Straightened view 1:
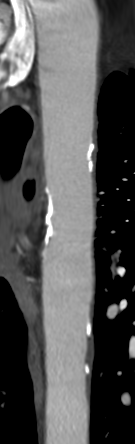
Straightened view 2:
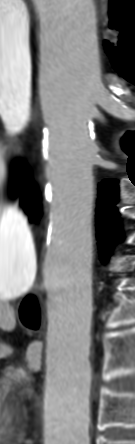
CT angiogram: the aorta straightened along its center line, two perpendicular views.
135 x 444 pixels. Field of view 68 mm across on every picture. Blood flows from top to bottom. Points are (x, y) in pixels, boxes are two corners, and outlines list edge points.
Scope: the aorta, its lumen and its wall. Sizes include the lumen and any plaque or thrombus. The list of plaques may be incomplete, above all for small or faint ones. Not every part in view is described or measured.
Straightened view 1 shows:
Aorta from the ascending part to the descending thoracic part (35, 0)-(98, 443): single lumen, without aneurysm or stenosis, greatest width here about 30 mm. Non-calcified plaque or thrombus: (88, 356). Wall calcification: (49, 231); (87, 370); (88, 330); (91, 147).
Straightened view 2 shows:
Aorta from the ascending part to the descending thoracic part (32, 0)-(109, 443): single lumen, without aneurysm or stenosis, up to about 32 mm wide on this picture. Non-calcified plaque or thrombus: (46, 317). Wall calcification: (45, 142); (48, 195); (49, 231).
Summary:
No aneurysm, dissection or stenosis here. Atherosclerosis, with calcified and non-calcified wall material.